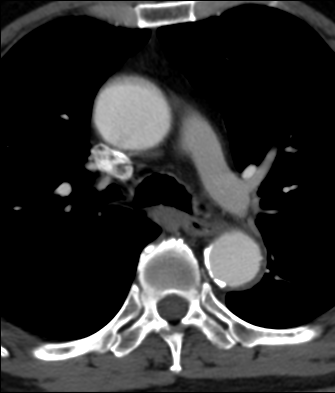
CT angiogram of the chest, axial slice.
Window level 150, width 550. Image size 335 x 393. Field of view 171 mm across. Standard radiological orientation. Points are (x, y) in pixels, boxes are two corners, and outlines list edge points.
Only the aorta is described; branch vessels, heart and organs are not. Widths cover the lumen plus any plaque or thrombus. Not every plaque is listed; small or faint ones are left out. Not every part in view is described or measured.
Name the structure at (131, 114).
Contrast-filled lumen of the ascending aorta.
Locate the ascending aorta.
Outline (119, 81) (143, 81) (152, 85) (160, 93) (167, 105) (171, 124) (171, 132) (161, 142) (143, 148) (123, 148) (106, 140) (98, 130) (94, 120) (98, 97) (108, 86).
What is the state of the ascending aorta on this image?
Borderline in width, below aneurysm size; no dissection or stenosis.
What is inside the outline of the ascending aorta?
Contrast-filled lumen: about 250 HU.
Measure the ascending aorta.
Diameter about 37 mm.
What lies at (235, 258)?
Contrast-filled lumen of the descending thoracic aorta.
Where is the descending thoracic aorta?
Outline (229, 227) (248, 229) (258, 237) (264, 247) (264, 267) (258, 277) (245, 286) (222, 286) (212, 278) (204, 265) (204, 245) (215, 233).
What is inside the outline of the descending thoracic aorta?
Contrast-filled lumen: outline (233, 232) (239, 232) (250, 238) (257, 245) (261, 257) (254, 276) (235, 286) (228, 285) (223, 279) (216, 277) (216, 272) (209, 259) (211, 244) (226, 233), near 240 HU. Non-calcified wall material: outline (229, 227) (248, 229) (258, 237) (264, 247) (264, 267) (254, 281) (252, 279) (259, 269) (259, 261) (262, 257) (258, 245) (250, 237) (239, 231) (233, 231) (226, 232) (212, 243) (208, 243) (215, 233), along the left anterior wall, near 50 HU. Calcified plaque: (206, 252), on the right side.
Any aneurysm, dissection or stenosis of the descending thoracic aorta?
Wider than usual; no dissection or stenosis.
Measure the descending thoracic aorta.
Diameter about 32 mm.